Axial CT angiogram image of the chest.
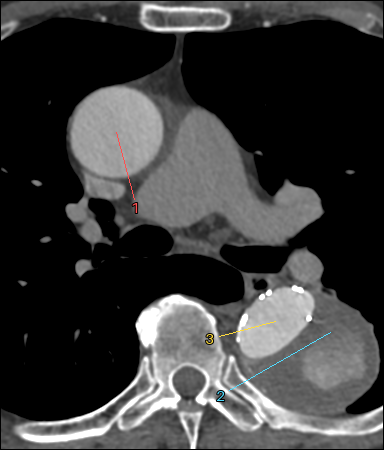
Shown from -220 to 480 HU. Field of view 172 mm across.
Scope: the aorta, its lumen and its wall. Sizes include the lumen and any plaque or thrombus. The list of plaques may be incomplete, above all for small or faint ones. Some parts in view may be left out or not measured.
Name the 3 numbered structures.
1. Lumen of the ascending aorta.
2. Non-calcified plaque or thrombus in the descending thoracic aorta.
3. True lumen of the descending thoracic aorta.
Mild dilatation of the ascending aorta. Aneurysm with dissection of the descending thoracic aorta. The ascending aorta is spared here and on the rest of the scan: Stanford type B.